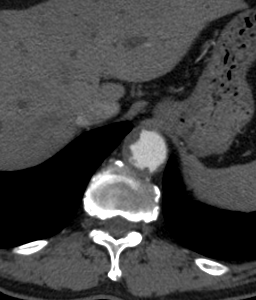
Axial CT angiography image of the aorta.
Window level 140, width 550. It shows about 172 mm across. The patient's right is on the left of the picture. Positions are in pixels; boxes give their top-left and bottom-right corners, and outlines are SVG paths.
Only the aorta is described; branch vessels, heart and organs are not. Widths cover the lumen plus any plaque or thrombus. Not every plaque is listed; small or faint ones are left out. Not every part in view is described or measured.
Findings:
Aorta x1=124 y1=129 x2=168 y2=174: not aneurysmal, dissected or narrowed, diameter about 30 mm. Contrast-filled lumen: outline M143 131L153 132L158 135L165 149L164 158L151 171L148 166H143L141 168L135 164L137 160L133 158V151L131 149V146L140 140Z. Non-calcified plaque or thrombus: outline M138 130L142 131L139 140L132 144L130 149L132 151V158L136 161L134 164L141 169L143 167L149 168V170H143L142 173L134 171L127 164L124 156V148L128 138Z, along the right wall; outline M165 141L168 148L167 160L158 171L152 173L151 172L165 158Z, along the left posterior wall.
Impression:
No aneurysm, dissection or stenosis here. Non-calcified plaque or thrombus.